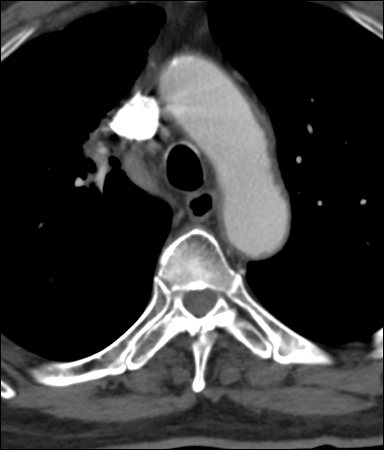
Transverse CT angiogram image through the upper chest.
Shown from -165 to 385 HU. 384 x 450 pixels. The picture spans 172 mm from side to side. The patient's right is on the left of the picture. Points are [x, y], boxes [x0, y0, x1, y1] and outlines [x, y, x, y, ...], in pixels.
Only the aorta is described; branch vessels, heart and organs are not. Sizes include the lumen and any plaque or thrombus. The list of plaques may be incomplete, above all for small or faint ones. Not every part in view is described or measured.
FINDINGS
Aortic arch outline [178, 56, 193, 56, 214, 65, 243, 97, 252, 117, 263, 132, 272, 183, 285, 202, 284, 234, 272, 251, 248, 254, 237, 248, 228, 237, 224, 217, 225, 194, 218, 169, 210, 156, 167, 109, 167, 101, 162, 93, 162, 75]: single lumen, without aneurysm or stenosis, cut lengthwise, about 29 mm wide. Wall calcification: [174, 62].
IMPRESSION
No aneurysm, dissection or stenosis here. Aortic wall calcification.